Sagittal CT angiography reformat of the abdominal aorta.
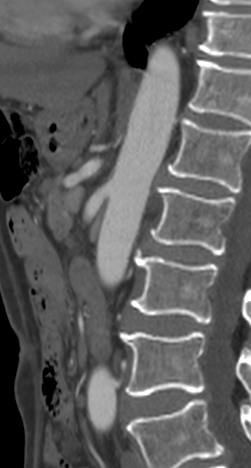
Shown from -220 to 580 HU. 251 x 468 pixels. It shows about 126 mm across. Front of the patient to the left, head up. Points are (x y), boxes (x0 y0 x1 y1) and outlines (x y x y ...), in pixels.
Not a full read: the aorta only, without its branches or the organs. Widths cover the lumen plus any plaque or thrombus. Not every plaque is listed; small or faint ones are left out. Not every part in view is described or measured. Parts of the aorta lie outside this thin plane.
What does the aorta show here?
Aorta from the diaphragm to the abdominal part outline (159 48 169 51 177 65 177 101 173 121 161 159 148 185 125 266 119 279 114 283 108 283 103 278 98 262 98 242 110 201 107 193 129 131 129 122 137 103 136 99 145 76 150 70 150 62): no aneurysm, dissection or stenosis, up to about 20 mm wide on this picture.
Abdominal aorta outline (99 368 103 368 115 382 114 415 105 427 96 426 91 418 89 407 91 379): single lumen, without aneurysm or stenosis, up to about 12 mm wide on this picture.